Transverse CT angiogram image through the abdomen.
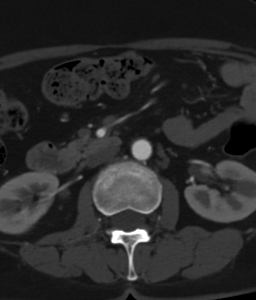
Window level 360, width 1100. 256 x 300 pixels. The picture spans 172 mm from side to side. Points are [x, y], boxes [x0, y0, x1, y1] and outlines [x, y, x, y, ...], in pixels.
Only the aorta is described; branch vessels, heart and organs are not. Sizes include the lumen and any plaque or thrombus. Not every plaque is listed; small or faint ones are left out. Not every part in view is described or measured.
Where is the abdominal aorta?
Outline [140, 139, 144, 139, 151, 146, 150, 155, 145, 159, 137, 159, 132, 153, 132, 145].
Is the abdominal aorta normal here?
No aneurysm, dissection or stenosis.
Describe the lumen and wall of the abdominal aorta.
Patent lumen: near 510 HU.
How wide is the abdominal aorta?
14 x 13 mm.